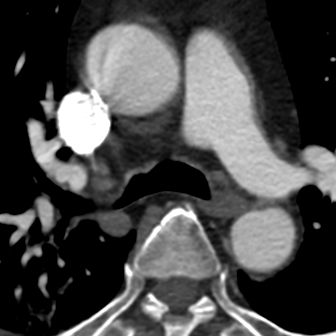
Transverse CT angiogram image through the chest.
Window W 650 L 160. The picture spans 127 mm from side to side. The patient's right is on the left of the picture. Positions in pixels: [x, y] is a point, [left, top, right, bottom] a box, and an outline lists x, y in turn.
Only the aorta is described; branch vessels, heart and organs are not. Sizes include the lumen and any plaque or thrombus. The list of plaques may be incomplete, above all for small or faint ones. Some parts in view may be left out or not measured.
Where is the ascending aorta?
Outline [114, 26, 139, 26, 149, 31, 166, 46, 178, 67, 175, 88, 164, 101, 148, 112, 128, 114, 108, 103, 92, 88, 87, 71, 89, 46, 100, 33].
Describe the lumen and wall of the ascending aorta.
Lumen: near 280 HU.
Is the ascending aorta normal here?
Single lumen, without aneurysm or stenosis.
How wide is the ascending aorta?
Short axis about 31 mm (oblique cut).
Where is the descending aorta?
Outline [268, 209, 280, 210, 290, 220, 291, 226, 300, 235, 300, 250, 293, 264, 279, 275, 259, 277, 248, 273, 230, 255, 232, 227, 245, 214].
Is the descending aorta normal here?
No aneurysm, dissection or stenosis.
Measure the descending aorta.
About 26 mm across.
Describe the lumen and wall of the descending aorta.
Lumen: outline [268, 209, 280, 210, 290, 220, 293, 228, 290, 251, 275, 266, 250, 268, 234, 252, 232, 227, 245, 214]. Non-calcified wall material: outline [295, 232, 300, 235, 300, 250, 289, 268, 271, 277, 248, 273, 249, 268, 275, 267, 291, 251], along the left posterior wall.